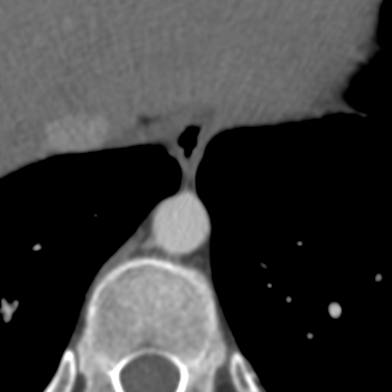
Transverse CT angiogram image through the chest.
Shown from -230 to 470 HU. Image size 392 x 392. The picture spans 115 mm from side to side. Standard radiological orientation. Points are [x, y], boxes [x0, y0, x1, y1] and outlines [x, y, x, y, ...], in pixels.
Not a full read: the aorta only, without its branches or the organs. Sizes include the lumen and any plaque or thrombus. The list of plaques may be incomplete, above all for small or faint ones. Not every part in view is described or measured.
Findings:
Descending aorta [155, 194, 206, 253]: unremarkable, 18 x 15 mm.
Summary:
Normal aorta here.